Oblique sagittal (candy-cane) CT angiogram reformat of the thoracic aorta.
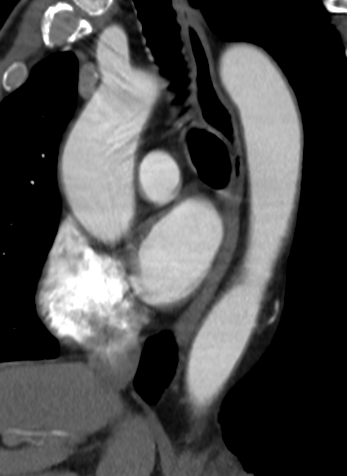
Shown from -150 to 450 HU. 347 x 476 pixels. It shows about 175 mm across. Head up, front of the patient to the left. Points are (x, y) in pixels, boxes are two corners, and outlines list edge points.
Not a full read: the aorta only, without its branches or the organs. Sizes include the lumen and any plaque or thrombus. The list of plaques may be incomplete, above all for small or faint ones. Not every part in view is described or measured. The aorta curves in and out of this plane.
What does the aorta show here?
Ascending aorta: outline (122, 64) (153, 75) (158, 88) (145, 123) (138, 134) (133, 154) (133, 199) (130, 202) (72, 202) (66, 194) (62, 176) (62, 158) (66, 142) (93, 92) (102, 83) (104, 74) (108, 72) (108, 69) (114, 69)
- finding: borderline calibre; not dissected or narrowed
- size: up to about 36 mm wide on this picture
Aorta from the arch to the descending thoracic part: outline (240, 44) (268, 59) (298, 106) (300, 190) (295, 226) (282, 235) (276, 252) (283, 261) (271, 265) (274, 279) (261, 295) (246, 343) (218, 390) (197, 405) (187, 384) (193, 334) (238, 267) (245, 266) (251, 244) (243, 124) (221, 77) (223, 54)
- finding: not aneurysmal, dissected or narrowed
- size: up to about 29 mm wide on this picture
- non-calcified plaque or thrombus: outline (239, 267) (244, 268) (242, 281) (235, 283) (229, 289) (228, 285) (236, 278); outline (271, 275) (274, 278) (271, 280) (269, 291) (264, 294) (264, 287); outline (294, 205) (297, 206) (295, 221) (291, 223) (294, 227) (289, 229) (288, 219)